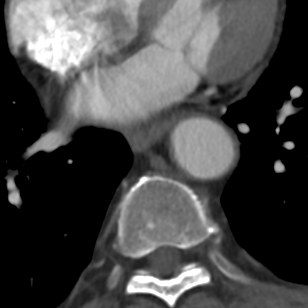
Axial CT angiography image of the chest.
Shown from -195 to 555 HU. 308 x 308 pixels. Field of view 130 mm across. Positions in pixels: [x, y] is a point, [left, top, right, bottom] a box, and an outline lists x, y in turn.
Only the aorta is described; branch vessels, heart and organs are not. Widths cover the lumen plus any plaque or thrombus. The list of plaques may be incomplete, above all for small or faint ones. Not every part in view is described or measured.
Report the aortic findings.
Descending thoracic aorta outline [192, 117, 220, 120, 235, 135, 238, 144, 235, 167, 217, 183, 192, 183, 172, 163, 174, 129]: not aneurysmal, dissected or narrowed, diameter about 29 mm. Lumen: [202, 148]. Non-calcified wall material: [184, 173], on the right posterior side, about 30 HU.